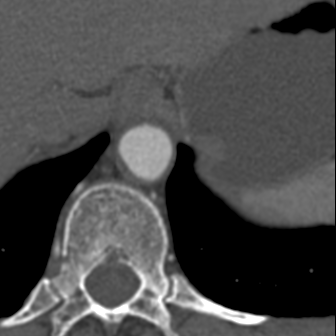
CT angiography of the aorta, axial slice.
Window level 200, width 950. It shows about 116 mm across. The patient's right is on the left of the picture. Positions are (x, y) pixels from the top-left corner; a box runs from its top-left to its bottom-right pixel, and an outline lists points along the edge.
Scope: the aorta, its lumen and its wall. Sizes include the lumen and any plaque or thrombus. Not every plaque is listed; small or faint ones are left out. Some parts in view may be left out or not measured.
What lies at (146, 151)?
Contrast-filled lumen of the aorta.
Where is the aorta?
Outline (140, 125) (161, 128) (172, 143) (172, 156) (164, 172) (154, 180) (138, 178) (118, 152) (122, 135).
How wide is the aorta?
Diameter about 19 mm.
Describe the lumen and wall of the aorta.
Contrast-filled lumen: about 350 HU.
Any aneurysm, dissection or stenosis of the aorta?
Not aneurysmal, dissected or narrowed.